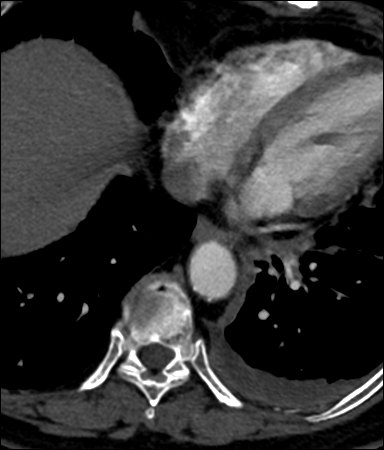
Transverse CT angiography image through the chest.
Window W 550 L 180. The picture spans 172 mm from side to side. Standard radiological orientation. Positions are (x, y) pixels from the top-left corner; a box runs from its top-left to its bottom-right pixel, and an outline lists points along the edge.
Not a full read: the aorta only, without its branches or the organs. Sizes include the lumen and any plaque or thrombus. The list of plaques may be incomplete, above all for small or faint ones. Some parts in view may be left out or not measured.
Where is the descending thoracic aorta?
Outline (209, 240) (216, 240) (224, 246) (230, 252) (236, 267) (234, 283) (228, 292) (213, 299) (207, 299) (191, 286) (189, 272) (195, 249).
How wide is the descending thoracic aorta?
About 21 mm wide, cut at a slant.
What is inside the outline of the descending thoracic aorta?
Patent lumen: near 270 HU.
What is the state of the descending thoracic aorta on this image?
No aneurysm, dissection or stenosis.